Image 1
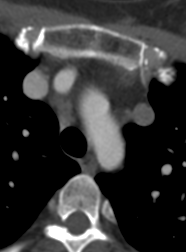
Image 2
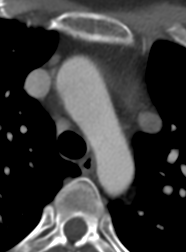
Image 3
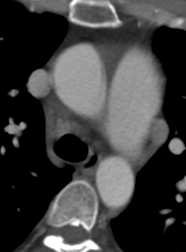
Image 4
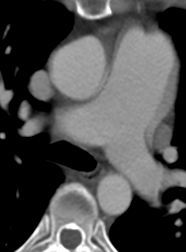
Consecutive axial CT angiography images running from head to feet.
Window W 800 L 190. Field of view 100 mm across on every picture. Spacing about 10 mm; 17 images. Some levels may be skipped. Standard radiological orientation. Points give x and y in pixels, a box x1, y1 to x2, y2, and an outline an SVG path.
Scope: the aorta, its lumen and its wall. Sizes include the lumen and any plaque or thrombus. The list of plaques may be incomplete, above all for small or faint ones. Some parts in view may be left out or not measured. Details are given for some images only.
Image 1. Aortic arch x1=82 y1=92 x2=122 y2=166: unremarkable, seen along its length, about 15 mm in width.
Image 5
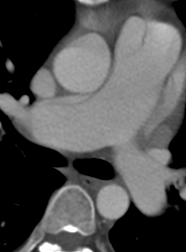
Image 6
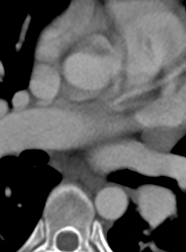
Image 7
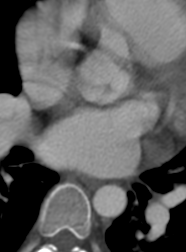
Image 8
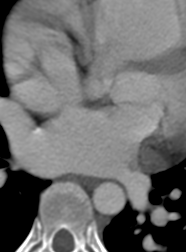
Image 7. Ascending aorta x1=82 y1=56 x2=128 y2=101: unremarkable, short axis about 22 mm (oblique cut). Descending aorta x1=94 y1=186 x2=124 y2=215: unremarkable, 17 x 16 mm.
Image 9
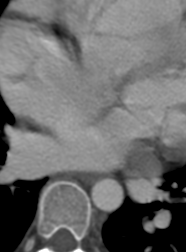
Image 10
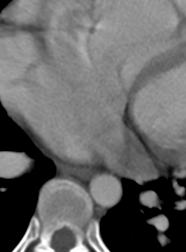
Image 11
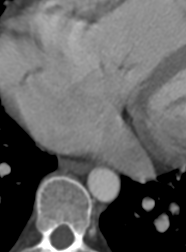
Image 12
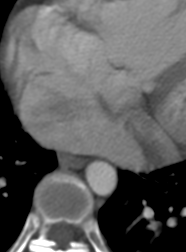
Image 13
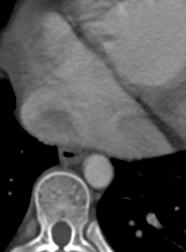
Image 13. Aorta x1=84 y1=155 x2=111 y2=186: normal, about 16 mm across.
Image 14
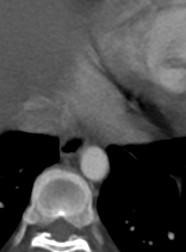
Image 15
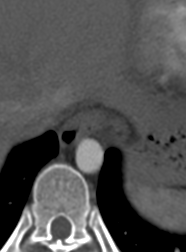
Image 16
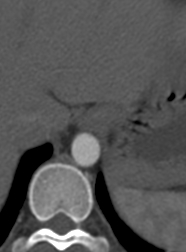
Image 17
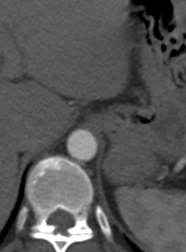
Image 14. Aorta x1=82 y1=148 x2=106 y2=179: normal, short axis about 13 mm (oblique cut).
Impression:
In the parts described, no aneurysm, dissection or stenosis on these images.